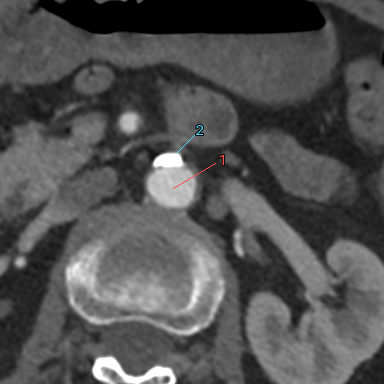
CT angiogram of the abdomen, axial slice.
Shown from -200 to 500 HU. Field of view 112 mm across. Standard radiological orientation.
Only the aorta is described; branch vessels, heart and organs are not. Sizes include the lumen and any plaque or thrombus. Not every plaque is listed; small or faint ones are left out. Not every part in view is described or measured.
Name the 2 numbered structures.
1. Lumen of the abdominal aorta.
2. Wall calcification in the abdominal aorta.
No aneurysm, dissection or stenosis here. Atherosclerosis, with aortic wall calcification.